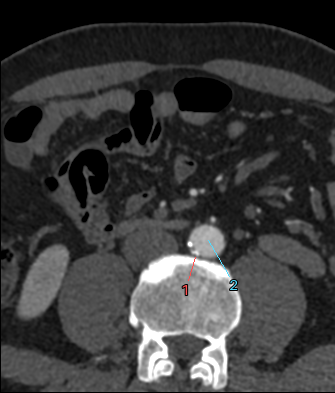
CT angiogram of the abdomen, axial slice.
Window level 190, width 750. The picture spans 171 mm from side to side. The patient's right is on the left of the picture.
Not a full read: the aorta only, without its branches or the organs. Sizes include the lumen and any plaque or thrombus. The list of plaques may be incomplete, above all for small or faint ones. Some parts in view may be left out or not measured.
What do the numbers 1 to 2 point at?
1. Calcified plaque in the abdominal aorta.
2. Lumen of the abdominal aorta.
No aneurysm, dissection or stenosis here. Atherosclerosis, with aortic wall calcification.